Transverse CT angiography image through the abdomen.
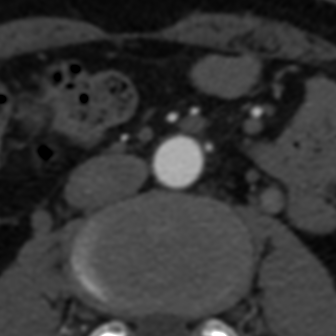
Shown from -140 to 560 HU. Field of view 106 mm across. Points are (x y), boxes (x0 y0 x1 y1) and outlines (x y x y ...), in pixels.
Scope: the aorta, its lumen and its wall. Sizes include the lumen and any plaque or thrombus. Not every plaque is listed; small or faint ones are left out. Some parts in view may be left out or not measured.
Findings:
Abdominal aorta (156 138 200 186): single lumen, without aneurysm or stenosis, diameter about 15 mm.
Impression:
No aneurysm, dissection or stenosis here.